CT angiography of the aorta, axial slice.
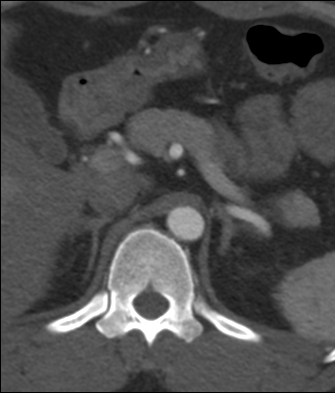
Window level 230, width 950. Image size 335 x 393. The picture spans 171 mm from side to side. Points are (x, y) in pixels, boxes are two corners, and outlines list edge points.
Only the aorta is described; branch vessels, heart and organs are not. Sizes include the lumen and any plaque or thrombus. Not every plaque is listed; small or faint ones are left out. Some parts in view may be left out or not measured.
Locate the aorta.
(168, 207)-(202, 239).
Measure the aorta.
19 x 16 mm.
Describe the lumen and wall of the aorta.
Patent lumen: near 370 HU.
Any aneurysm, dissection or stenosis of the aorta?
Single lumen, without aneurysm or stenosis.